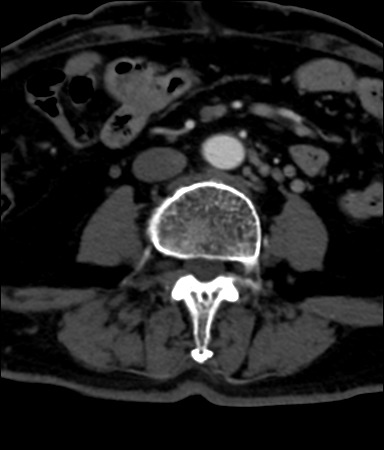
Transverse CT angiogram image through the abdomen.
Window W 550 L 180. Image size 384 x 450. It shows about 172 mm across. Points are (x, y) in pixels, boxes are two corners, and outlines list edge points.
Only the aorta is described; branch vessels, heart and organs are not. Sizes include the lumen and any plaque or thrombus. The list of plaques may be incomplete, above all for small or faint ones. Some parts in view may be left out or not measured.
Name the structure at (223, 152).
Contrast-filled lumen of the abdominal aorta.
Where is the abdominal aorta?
(204, 137)-(242, 167).
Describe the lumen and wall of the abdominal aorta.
Contrast-filled lumen: near 280 HU.
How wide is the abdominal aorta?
About 14 mm wide, cut at a slant.
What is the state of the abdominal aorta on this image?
Not aneurysmal, dissected or narrowed.